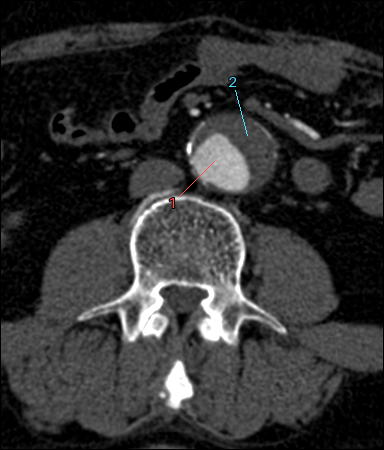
CT angiography of the abdomen, axial slice.
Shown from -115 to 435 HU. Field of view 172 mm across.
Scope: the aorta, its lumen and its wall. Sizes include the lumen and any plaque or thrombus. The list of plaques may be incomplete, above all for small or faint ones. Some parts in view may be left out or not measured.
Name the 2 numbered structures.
1. Patent lumen of the abdominal aorta.
2. Non-calcified plaque or thrombus in the abdominal aorta.
Aneurysm of the abdominal aorta. Non-calcified plaque or thrombus.